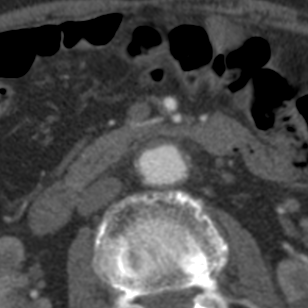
Axial CT angiography image of the abdomen.
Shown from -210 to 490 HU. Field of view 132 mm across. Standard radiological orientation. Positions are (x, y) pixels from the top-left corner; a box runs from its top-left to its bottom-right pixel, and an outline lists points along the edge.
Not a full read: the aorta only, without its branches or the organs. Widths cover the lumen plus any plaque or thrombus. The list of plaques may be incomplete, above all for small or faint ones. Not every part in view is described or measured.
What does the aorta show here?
Abdominal aorta (134, 140)-(190, 186): single lumen, without aneurysm or stenosis, 24 x 20 mm. Contrast-filled lumen: outline (159, 147) (176, 149) (183, 162) (179, 167) (180, 178) (169, 183) (147, 181) (142, 172) (142, 155), near 280 HU. Non-calcified wall material: outline (152, 140) (169, 140) (176, 144) (141, 152) (141, 148), on the anterior side; (186, 161), on the left side.